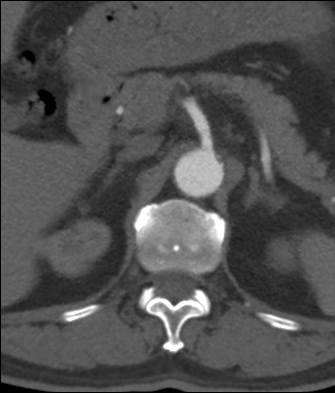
Axial CT angiography image of the aorta.
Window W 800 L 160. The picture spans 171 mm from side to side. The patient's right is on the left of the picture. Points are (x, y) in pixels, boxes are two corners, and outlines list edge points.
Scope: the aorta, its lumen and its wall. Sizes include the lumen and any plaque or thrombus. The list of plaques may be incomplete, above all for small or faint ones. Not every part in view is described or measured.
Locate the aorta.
Outline (203, 147) (209, 147) (213, 151) (215, 160) (222, 167) (222, 178) (212, 192) (200, 195) (189, 194) (178, 185) (176, 167) (183, 156).
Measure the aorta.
25 x 24 mm.
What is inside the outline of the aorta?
Contrast-filled lumen: near 350 HU.
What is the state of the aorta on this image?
No aneurysm, dissection or stenosis.